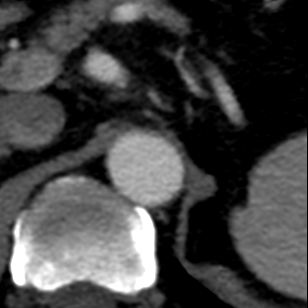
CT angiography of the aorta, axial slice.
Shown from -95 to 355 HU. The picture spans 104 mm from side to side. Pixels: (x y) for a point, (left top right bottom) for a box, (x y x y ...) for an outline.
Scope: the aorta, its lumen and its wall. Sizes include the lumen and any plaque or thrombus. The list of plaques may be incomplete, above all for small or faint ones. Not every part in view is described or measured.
FINDINGS
Aorta (111 136 179 203): no aneurysm, dissection or stenosis, measuring 25 by 22 mm.
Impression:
No aneurysm, dissection or stenosis here.